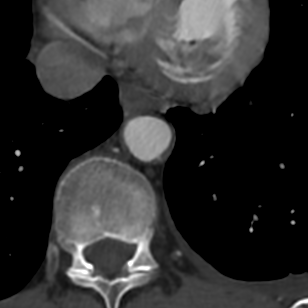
Axial CT angiography image of the chest.
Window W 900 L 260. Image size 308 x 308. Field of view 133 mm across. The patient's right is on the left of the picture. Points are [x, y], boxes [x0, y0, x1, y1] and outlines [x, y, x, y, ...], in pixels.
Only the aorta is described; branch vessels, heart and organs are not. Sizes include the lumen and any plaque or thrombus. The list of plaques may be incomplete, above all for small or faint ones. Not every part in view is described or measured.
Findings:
Descending thoracic aorta outline [136, 117, 154, 117, 170, 130, 167, 146, 149, 160, 137, 157, 124, 138, 126, 125]: no aneurysm, dissection or stenosis, 20 x 19 mm. Contrast-filled lumen: near 370 HU.
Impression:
No aneurysm, dissection or stenosis here.